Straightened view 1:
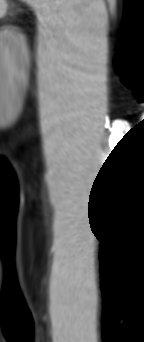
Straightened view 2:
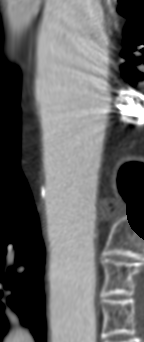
CT angiography: the aorta straightened along its center line, two perpendicular views.
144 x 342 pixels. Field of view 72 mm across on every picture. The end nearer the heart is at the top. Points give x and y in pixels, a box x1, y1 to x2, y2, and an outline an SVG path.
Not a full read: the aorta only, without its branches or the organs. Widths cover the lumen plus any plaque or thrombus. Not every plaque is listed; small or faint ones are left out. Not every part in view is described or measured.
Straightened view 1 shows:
Aorta from the ascending part to the descending thoracic part outline M21 0H103L107 13L106 113L115 132L107 139L108 148L99 161L87 202L88 223L95 237V331L99 341H48L52 335L45 287L50 281L53 205L40 127L38 19L33 8Z: single lumen, without dissection or stenosis; this cut does not show the true width, up to about 34 mm wide on this picture.
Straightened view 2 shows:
Aorta from the ascending part to the descending thoracic part x1=35 y1=0 x2=111 y2=341: slightly wide in the ascending part (borderline), with no dissection or stenosis, greatest width here about 36 mm. Calcified plaque: (x=43, y=192).
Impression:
Borderline calibre of the ascending aorta. Atherosclerosis, with calcified plaque.